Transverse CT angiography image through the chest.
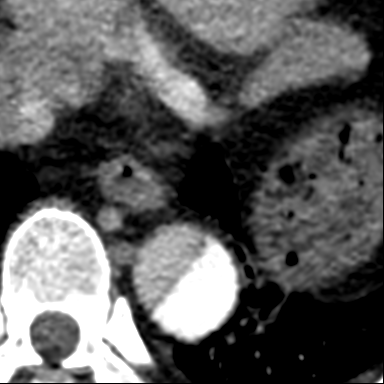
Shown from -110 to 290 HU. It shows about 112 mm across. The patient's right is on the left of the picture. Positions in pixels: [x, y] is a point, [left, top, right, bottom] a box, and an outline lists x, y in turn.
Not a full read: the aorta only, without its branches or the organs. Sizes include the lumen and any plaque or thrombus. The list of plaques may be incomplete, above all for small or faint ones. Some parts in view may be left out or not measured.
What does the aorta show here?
Descending aorta outline [174, 225, 196, 225, 212, 232, 229, 249, 236, 265, 234, 304, 213, 330, 199, 337, 169, 333, 147, 313, 133, 288, 133, 266, 140, 249, 157, 232]: dissected, with a true and a false lumen, about 32 mm across. True lumen: outline [183, 227, 196, 234, 195, 243, 186, 244, 189, 259, 174, 277, 153, 277, 152, 283, 166, 284, 158, 293, 145, 296, 136, 282, 136, 267, 143, 260, 140, 252, 159, 235, 166, 235, 168, 228], on the right anterior side. False lumen: outline [205, 237, 215, 239, 229, 253, 236, 270, 236, 300, 213, 330, 199, 337, 177, 337, 153, 319, 152, 313, 161, 300, 161, 292, 167, 292, 177, 279, 179, 268, 205, 247], along the left posterior wall, near 330 HU.